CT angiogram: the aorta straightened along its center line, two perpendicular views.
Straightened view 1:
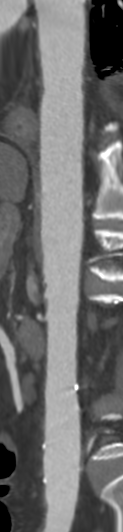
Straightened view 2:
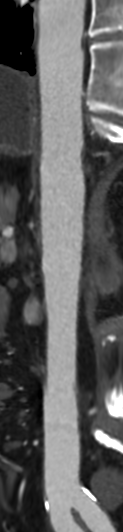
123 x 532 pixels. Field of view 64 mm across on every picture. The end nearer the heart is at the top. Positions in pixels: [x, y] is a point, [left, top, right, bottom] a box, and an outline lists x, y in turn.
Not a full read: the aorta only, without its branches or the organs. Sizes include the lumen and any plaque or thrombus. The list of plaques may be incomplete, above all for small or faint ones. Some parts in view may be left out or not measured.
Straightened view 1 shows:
Aorta from the descending thoracic part to the abdominal part [34, 0, 85, 531]: not aneurysmal, dissected or narrowed, greatest width here about 25 mm. Wall calcification: [77, 387].
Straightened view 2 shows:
Aorta from the descending thoracic part to the abdominal part [37, 0, 98, 531]: no aneurysm, dissection or stenosis, up to about 24 mm wide on this picture. Wall calcification: [46, 505]; [86, 491].
Summary:
No aneurysm, dissection or stenosis here. Atherosclerosis, with calcified plaque.